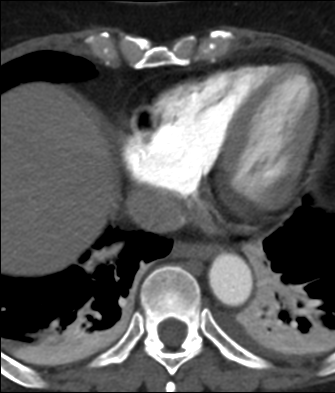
CT angiogram of the chest, axial slice.
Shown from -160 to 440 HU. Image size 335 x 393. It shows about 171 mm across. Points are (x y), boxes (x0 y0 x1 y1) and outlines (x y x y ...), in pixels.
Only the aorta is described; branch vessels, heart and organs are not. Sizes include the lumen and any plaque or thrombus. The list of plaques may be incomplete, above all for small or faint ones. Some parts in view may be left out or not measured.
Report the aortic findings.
Descending thoracic aorta outline (221 257 236 257 243 261 251 272 248 294 237 303 224 302 211 285 211 270 214 263): unremarkable, 25 x 21 mm.